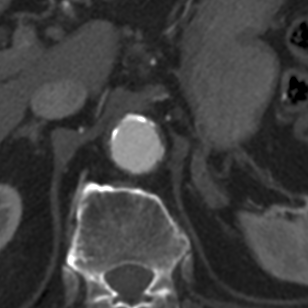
CT angiogram of the aorta, axial slice.
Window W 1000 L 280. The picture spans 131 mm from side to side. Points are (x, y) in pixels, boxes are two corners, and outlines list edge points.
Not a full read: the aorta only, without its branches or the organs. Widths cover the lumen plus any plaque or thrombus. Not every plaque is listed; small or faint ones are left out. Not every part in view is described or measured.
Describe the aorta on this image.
Aorta: (105, 113)-(162, 172)
- finding: single lumen, without aneurysm or stenosis
- size: diameter about 24 mm
- contrast-filled lumen: (137, 138)
- calcified plaque: (141, 119), on the anterior side